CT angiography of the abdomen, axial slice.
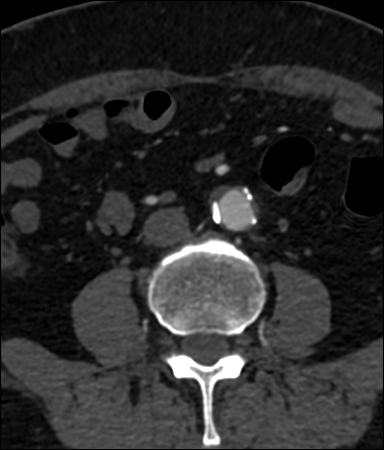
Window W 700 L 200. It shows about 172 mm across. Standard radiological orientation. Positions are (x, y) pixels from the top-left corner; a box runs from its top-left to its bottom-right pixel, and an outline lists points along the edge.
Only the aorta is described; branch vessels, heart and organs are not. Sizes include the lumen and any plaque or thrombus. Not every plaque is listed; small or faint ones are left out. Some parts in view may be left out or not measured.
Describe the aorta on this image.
Abdominal aorta outline (221, 186) (245, 188) (257, 201) (258, 220) (248, 230) (233, 230) (213, 219) (210, 212) (210, 197): not aneurysmal, dissected or narrowed, 24 x 19 mm. Contrast-filled lumen: outline (231, 191) (239, 192) (245, 197) (244, 202) (249, 203) (251, 210) (245, 219) (245, 225) (241, 228) (229, 228) (222, 219) (220, 202). Non-calcified plaque or thrombus: outline (221, 186) (232, 186) (232, 189) (220, 199) (210, 200) (212, 193), on the right anterior side; (255, 207), on the left side. Wall calcification: (216, 217), along the right wall; (249, 197), on the left anterior side; (253, 221), along the left posterior wall.